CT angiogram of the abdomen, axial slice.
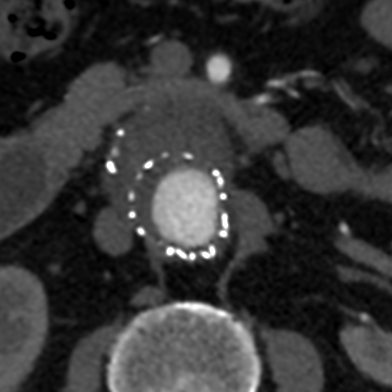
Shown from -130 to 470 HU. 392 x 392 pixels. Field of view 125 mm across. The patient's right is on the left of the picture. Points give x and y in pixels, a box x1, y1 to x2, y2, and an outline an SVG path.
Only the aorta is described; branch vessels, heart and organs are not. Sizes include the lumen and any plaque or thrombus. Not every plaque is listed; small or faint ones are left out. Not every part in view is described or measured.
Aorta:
Abdominal aorta outline M148 102L205 105L216 116L233 156V183L226 194V209L200 247H158L105 192V158L111 148V135L125 117Z: aneurysmal, about 41 mm wide, cut at a slant. Contrast-filled lumen: (x=185, y=202), on the left posterior side. Non-calcified plaque or thrombus: (x=171, y=127), along the anterior wall. Wall calcification: (x=110, y=165), on the right side; (x=120, y=132), on the right anterior side. Bright stent struts ring the lumen.
Conclusion:
Aneurysm of the abdominal aorta. Calcified and non-calcified wall material.